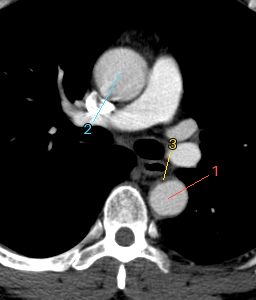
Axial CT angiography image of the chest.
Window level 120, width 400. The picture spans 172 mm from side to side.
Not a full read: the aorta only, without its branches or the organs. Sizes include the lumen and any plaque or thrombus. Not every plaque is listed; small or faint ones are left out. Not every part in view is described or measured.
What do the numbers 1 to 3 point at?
1. Contrast-filled lumen of the descending thoracic aorta.
2. Contrast-filled lumen of the ascending aorta.
3. Non-calcified plaque or thrombus in the descending thoracic aorta.
Borderline calibre of the ascending aorta. Atherosclerosis, with non-calcified plaque or thrombus.